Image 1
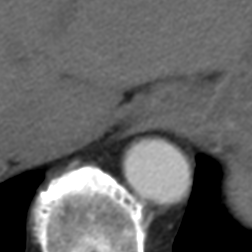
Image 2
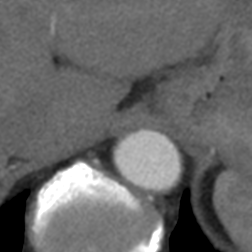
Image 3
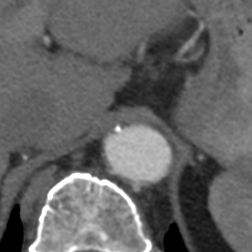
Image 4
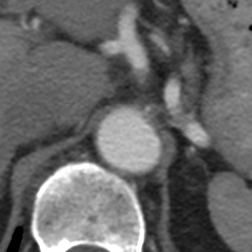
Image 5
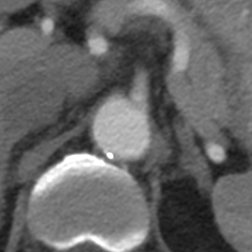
Consecutive axial CT angiography images running from head to feet.
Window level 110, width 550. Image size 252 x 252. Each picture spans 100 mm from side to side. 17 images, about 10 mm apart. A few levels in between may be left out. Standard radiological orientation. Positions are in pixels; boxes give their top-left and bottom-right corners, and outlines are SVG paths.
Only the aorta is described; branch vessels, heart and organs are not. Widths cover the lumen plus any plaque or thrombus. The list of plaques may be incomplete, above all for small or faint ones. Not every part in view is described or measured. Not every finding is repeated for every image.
Image 2. Aorta outline M141 131L163 136L176 153L178 172L170 184L146 186L132 181L117 162V150L122 143Z: single lumen, without aneurysm or stenosis, measuring 25 by 21 mm.
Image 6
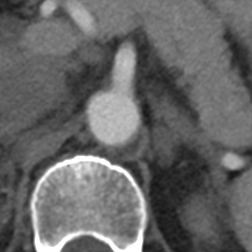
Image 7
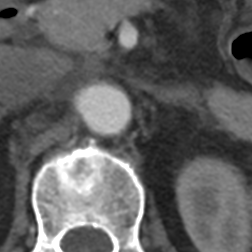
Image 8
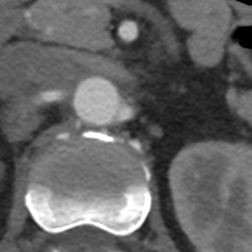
Image 6. Aorta outline M103 94L127 97L136 111V125L120 142H105L91 126V101Z: not aneurysmal, dissected or narrowed, diameter about 19 mm.
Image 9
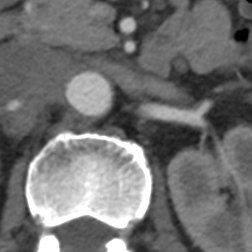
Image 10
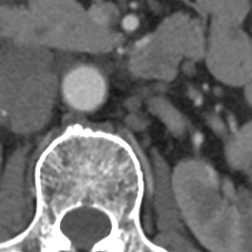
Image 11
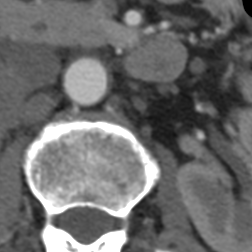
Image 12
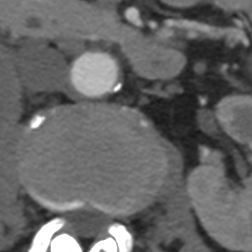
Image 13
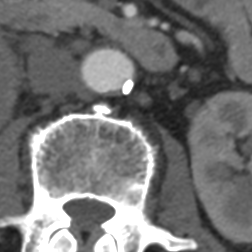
Image 12. Abdominal aorta outline M95 53H102L114 64L116 87L112 91L85 93L73 83L75 62L83 55Z: single lumen, without aneurysm or stenosis, about 17 mm across.
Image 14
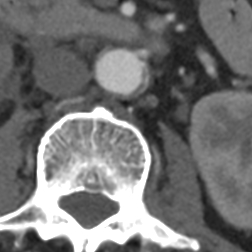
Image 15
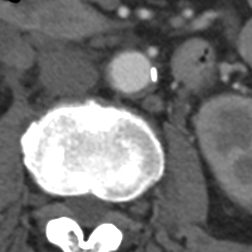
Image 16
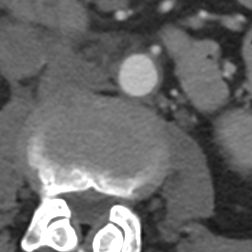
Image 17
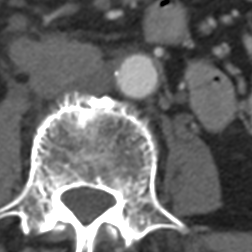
Image 14. Abdominal aorta outline M110 52H128L141 64L144 77V88L141 91H115L100 81L98 62Z: single lumen, without aneurysm or stenosis, about 16 mm wide, cut at a slant.
Impression:
No aneurysm, dissection or stenosis on these images. Atherosclerosis, with calcified plaque.